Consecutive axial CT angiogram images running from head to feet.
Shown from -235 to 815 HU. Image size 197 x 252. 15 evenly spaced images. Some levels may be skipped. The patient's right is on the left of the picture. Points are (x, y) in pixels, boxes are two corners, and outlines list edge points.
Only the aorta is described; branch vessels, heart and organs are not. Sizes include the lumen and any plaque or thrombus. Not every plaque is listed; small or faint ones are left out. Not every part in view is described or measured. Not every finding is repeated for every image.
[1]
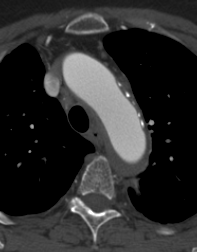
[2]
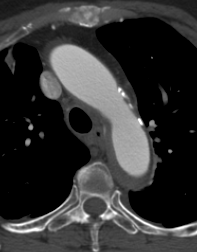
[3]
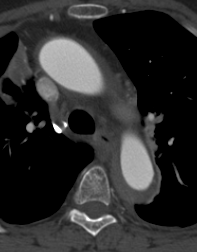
Image 3. Ascending aorta (35, 33)-(101, 93): no aneurysm, dissection or stenosis. Non-calcified plaque or thrombus: (53, 36). Descending thoracic aorta (113, 132)-(156, 201): non-enhancing wall thickening beside the lumen. Contrast-filled lumen: (136, 167), taking 55% of the vessel's area. Wall thickening: (127, 191).
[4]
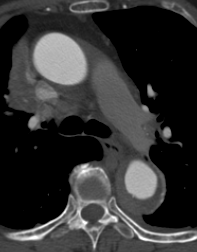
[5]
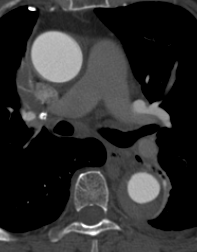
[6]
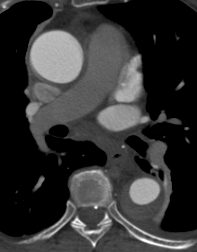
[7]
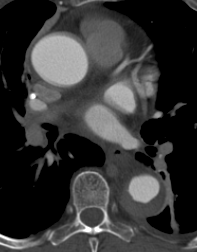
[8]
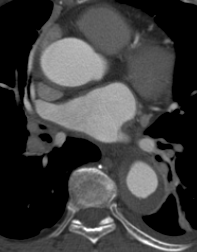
Image 8. Descending thoracic aorta (119, 159)-(162, 211): non-enhancing wall thickening beside the lumen. Contrast-filled lumen: (142, 180), on the anterior side, 45% of the cross-section. Wall thickening: (140, 203), nearly circumferential.
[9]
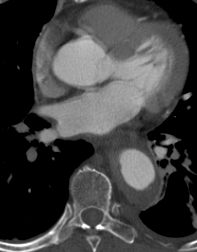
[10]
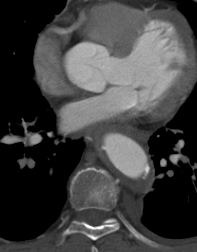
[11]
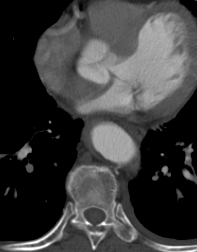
Image 9. Descending thoracic aorta (112, 143)-(160, 203): non-enhancing wall thickening beside the lumen. Contrast-filled lumen: (137, 170), taking 45% of the vessel's area. Wall thickening: (136, 195), around most of the circumference.
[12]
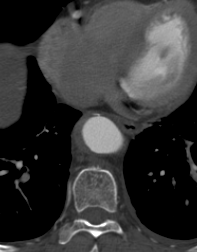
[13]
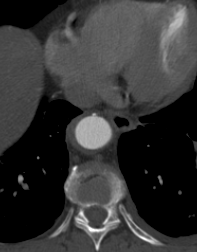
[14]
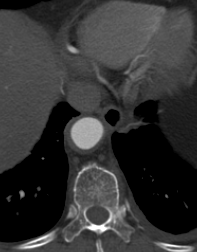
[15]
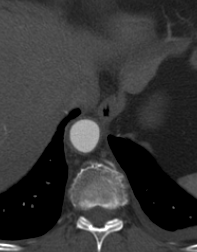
Image 15. Aorta (66, 117)-(100, 151): non-enhancing thickening of the wall. Contrast-filled lumen: (84, 135), 75% of the cross-section. Wall thickening: (69, 128), along the right anterior wall.
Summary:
Non-enhancing wall thickening of the aortic arch and descending thoracic aorta, seen from images 1 to 15. Calcified plaque and non-calcified plaque or thrombus.